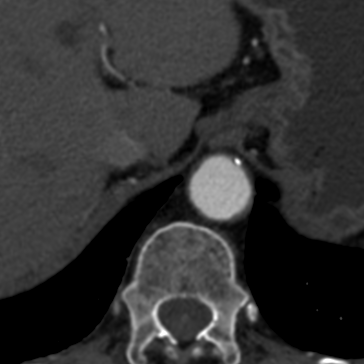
Axial CT angiogram image of the aorta.
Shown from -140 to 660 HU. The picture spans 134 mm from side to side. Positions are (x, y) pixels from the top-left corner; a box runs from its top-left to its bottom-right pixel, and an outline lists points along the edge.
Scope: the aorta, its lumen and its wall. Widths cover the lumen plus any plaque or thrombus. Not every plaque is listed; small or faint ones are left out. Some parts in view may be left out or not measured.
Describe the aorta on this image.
Aorta (189, 154)-(254, 222): single lumen, without aneurysm or stenosis, diameter about 25 mm. Calcified plaque: (237, 161), on the left anterior side.